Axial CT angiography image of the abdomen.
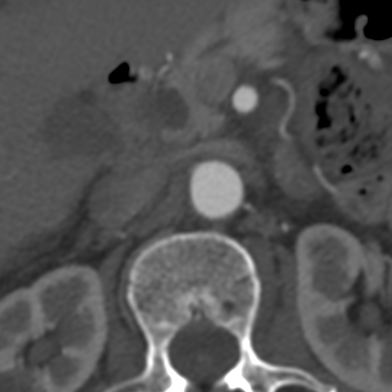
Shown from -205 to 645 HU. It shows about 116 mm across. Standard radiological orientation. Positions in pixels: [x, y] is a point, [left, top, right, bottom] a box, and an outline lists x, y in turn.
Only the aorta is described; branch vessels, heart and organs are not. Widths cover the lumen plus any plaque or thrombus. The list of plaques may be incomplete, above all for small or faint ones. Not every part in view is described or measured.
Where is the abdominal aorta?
[192, 162, 240, 217].
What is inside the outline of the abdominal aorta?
Lumen: near 370 HU.
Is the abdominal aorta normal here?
Single lumen, without aneurysm or stenosis.
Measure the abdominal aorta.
17 x 14 mm.